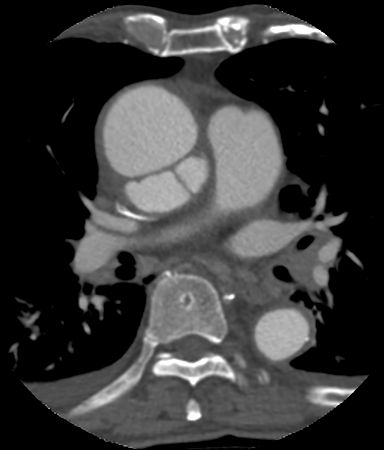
CT angiogram of the chest, axial slice.
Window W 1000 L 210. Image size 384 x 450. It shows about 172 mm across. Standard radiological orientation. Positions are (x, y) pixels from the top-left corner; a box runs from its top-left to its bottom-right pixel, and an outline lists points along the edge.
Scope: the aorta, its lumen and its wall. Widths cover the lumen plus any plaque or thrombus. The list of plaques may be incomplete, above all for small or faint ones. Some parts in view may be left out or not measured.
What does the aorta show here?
Ascending aorta (99, 86)-(206, 210): aneurysm, measuring 59 by 47 mm. Non-calcified wall material: outline (99, 138) (104, 140) (105, 154) (110, 164) (120, 174) (130, 177) (125, 185) (126, 197) (114, 192) (105, 182) (101, 170), on the right posterior side; outline (197, 192) (200, 192) (198, 199) (191, 206) (180, 209) (191, 194), on the left posterior side; outline (196, 140) (200, 141) (203, 158) (188, 156), on the left side.
Descending aorta (255, 309)-(306, 359): not aneurysmal, dissected or narrowed, diameter about 23 mm. Lumen: near 400 HU.